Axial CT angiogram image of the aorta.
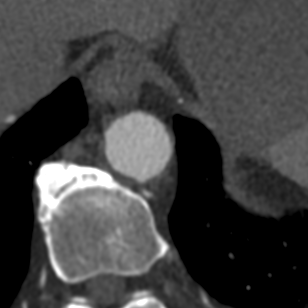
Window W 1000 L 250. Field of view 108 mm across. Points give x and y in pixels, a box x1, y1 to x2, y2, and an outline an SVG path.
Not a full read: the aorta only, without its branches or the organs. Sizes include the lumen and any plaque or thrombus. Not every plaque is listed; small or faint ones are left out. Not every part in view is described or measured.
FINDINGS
Aorta x1=105 y1=113 x2=171 y2=180: single lumen, without aneurysm or stenosis, about 24 mm across. Lumen: about 390 HU.
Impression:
No aneurysm, dissection or stenosis here.